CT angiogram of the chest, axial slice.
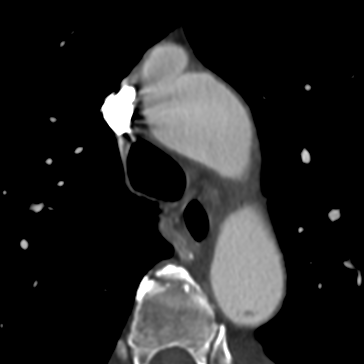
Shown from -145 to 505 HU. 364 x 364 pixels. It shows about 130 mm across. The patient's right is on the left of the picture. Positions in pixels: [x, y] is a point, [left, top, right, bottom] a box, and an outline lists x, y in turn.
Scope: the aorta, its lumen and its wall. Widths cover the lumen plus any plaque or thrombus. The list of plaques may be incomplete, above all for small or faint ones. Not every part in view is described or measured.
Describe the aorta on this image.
Ascending aorta [140, 51, 251, 179]: not aneurysmal, dissected or narrowed, seen along its length, about 29 mm in width.
Descending aorta [211, 206, 283, 324]: no aneurysm, dissection or stenosis, short axis about 26 mm (oblique cut).